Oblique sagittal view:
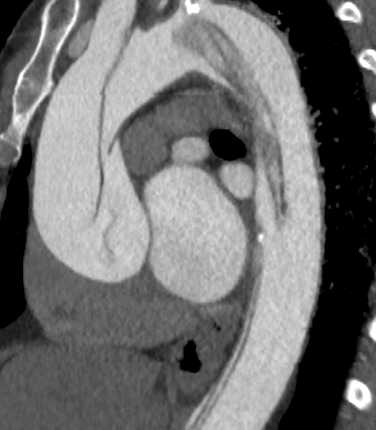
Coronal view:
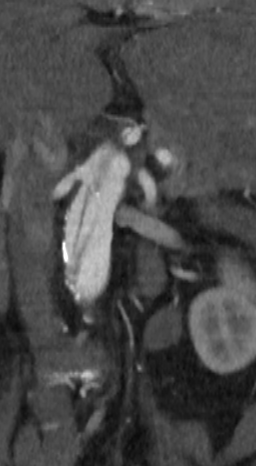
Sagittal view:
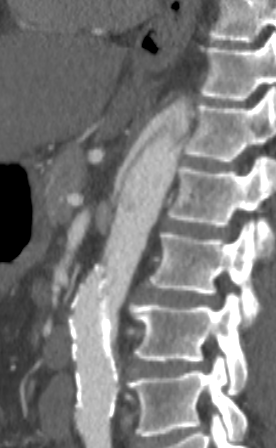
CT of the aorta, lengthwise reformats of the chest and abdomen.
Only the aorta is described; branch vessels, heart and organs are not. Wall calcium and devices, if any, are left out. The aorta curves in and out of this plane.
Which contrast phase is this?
This is an arterial-phase CT angiogram.
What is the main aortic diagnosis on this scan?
Taken as a whole, the scan shows an untreated aortic dissection.